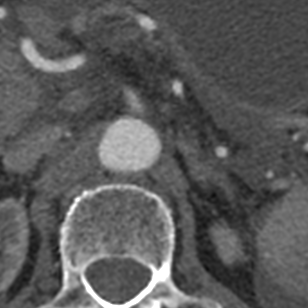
Transverse CT angiogram image through the abdomen.
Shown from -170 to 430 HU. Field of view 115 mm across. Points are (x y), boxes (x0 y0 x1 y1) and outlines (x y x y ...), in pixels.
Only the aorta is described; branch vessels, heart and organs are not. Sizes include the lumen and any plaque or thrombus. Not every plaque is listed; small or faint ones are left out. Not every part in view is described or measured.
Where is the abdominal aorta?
Outline (120 119 141 121 155 135 159 150 145 167 115 168 102 161 100 145 107 131).
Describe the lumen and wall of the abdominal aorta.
Contrast-filled lumen: near 250 HU.
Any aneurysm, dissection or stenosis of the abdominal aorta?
Single lumen, without aneurysm or stenosis.
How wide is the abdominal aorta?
Measuring 22 by 19 mm.